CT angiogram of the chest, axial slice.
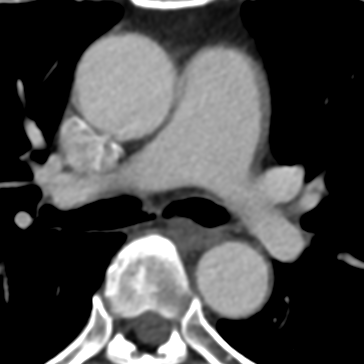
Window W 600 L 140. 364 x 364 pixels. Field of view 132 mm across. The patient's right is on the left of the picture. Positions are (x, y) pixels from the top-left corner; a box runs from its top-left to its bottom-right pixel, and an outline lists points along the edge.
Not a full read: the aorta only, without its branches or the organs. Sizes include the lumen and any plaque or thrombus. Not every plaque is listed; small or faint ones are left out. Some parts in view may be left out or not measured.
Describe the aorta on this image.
Ascending aorta (78, 38)-(173, 139): slightly wide (borderline), with no dissection or stenosis, diameter about 36 mm.
Descending thoracic aorta (198, 243)-(267, 313): not aneurysmal, dissected or narrowed, about 26 mm across.